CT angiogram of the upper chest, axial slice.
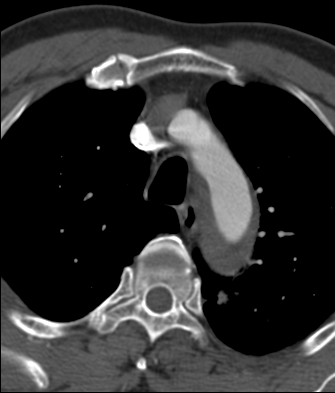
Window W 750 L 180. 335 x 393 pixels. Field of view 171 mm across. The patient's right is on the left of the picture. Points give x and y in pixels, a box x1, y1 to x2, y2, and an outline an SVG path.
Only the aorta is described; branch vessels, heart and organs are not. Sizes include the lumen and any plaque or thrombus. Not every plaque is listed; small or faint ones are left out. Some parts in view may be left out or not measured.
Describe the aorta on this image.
Aortic arch: outline M183 109H197L215 124L220 135L227 142L235 163L251 184L257 200V231L253 244L243 265L235 271H221L214 268L204 259L200 249L197 205L191 179V156L185 146L173 138L168 131L170 118L177 111Z
- finding: wall partly thickened by non-enhancing material
- size: seen along its length, about 31 mm in width
- contrast-filled lumen: (x=228, y=191)
- wall thickening: (x=221, y=139); outline M192 163L209 185L216 224L227 240H237L246 230L252 215L249 186L257 200V225L253 227L257 231L253 244L243 265L235 271L216 269L202 255L198 236L197 205L191 179Z